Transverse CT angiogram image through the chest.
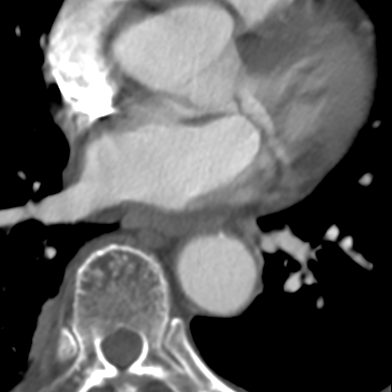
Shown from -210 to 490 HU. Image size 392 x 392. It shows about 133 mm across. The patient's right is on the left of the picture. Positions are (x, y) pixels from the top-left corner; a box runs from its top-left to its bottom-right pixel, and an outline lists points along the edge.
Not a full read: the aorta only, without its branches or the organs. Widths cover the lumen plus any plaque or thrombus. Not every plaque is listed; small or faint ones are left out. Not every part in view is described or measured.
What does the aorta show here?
Descending aorta: (177, 230)-(261, 316)
- finding: not aneurysmal, dissected or narrowed
- size: measuring 30 by 29 mm
- patent lumen: (217, 273), about 310 HU
- non-calcified wall material: (256, 287), on the left side